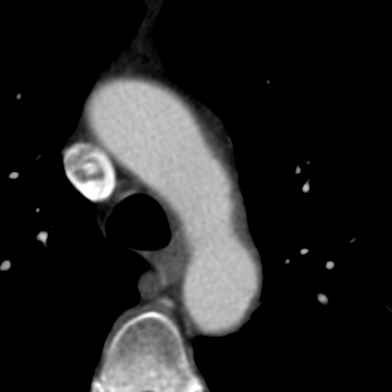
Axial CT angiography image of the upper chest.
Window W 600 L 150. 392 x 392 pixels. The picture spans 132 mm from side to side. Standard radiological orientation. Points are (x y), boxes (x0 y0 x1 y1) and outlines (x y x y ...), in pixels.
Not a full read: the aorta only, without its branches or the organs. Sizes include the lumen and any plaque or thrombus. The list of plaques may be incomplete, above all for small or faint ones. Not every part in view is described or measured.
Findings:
Aortic arch outline (116 80 136 80 163 90 188 92 220 124 230 174 254 236 258 258 256 291 242 317 225 330 206 332 181 303 191 251 177 212 118 161 94 133 90 123 90 102 102 86): single lumen, without aneurysm or stenosis, seen along its length, about 33 mm in width. Non-calcified plaque or thrombus: outline (232 189 238 192 248 228 254 236 255 255 251 255 235 236 231 218).
IMPRESSION
No aneurysm, dissection or stenosis here. Atherosclerosis, with non-calcified plaque or thrombus.